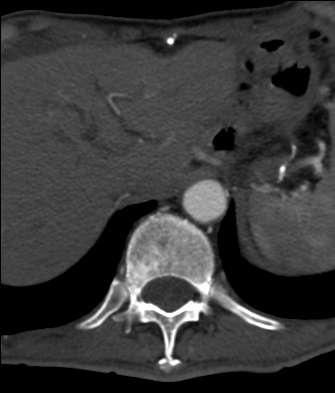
Axial CT angiography image of the aorta.
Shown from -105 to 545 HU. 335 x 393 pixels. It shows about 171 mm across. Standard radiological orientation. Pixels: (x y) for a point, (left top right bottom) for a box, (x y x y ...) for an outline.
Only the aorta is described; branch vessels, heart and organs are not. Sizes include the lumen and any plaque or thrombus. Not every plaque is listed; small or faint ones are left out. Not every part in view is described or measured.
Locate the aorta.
(183 181 228 220).
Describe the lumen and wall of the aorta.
Contrast-filled lumen: about 310 HU.
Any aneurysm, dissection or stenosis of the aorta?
No aneurysm, dissection or stenosis.
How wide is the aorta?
Measuring 24 by 20 mm.